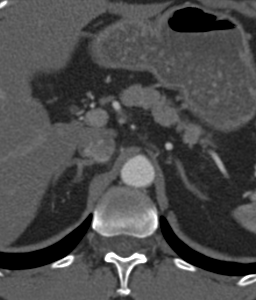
Transverse CT angiogram image through the aorta.
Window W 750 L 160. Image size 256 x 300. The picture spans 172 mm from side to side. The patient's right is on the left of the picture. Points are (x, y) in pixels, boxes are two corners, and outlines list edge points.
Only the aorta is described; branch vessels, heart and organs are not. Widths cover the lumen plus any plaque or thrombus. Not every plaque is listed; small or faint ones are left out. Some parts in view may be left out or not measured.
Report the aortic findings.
Aorta (122, 158)-(152, 185): no aneurysm, dissection or stenosis, measuring 21 by 19 mm.